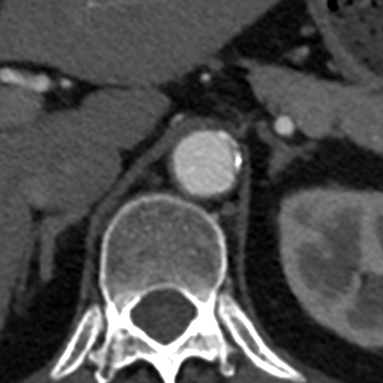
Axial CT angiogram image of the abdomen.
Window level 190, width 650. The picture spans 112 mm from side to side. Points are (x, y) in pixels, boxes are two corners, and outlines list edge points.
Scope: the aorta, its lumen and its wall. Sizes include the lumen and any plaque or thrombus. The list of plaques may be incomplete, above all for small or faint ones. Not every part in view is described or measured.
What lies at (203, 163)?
Patent lumen of the abdominal aorta.
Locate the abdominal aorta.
(174, 133)-(242, 192).
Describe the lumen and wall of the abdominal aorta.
Patent lumen: about 300 HU. Wall calcification: (238, 160), along the left wall.
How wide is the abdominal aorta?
About 19 mm across.
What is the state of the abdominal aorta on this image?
Not aneurysmal, dissected or narrowed.